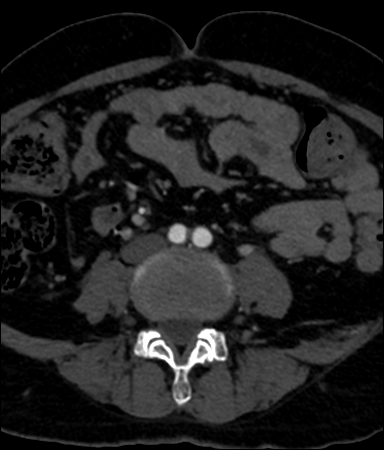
Transverse CT angiography image through the lower abdomen.
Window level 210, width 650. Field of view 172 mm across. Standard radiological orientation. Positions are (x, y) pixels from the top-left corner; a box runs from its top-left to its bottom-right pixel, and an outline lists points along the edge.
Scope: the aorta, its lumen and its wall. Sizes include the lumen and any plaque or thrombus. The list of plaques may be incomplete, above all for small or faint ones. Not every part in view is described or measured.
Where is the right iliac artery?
(170, 225)-(185, 242).
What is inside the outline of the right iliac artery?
Lumen: near 330 HU.
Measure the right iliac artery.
Short axis about 7 mm (oblique cut).
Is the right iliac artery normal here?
Not aneurysmal, dissected or narrowed.
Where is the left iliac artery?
(194, 230)-(209, 245).
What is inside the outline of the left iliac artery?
Lumen: about 320 HU.
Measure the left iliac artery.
About 8 mm across.
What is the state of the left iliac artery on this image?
Not aneurysmal, dissected or narrowed.